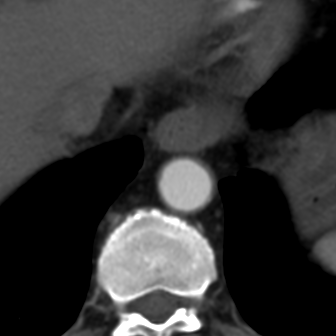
Axial CT angiography image of the aorta.
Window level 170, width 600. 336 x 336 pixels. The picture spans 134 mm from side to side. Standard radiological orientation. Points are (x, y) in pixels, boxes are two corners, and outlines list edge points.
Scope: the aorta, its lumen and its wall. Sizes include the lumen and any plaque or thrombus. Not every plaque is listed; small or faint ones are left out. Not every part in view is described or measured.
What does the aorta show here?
Aorta outline (179, 154) (199, 159) (209, 168) (216, 181) (211, 203) (204, 210) (191, 215) (172, 212) (161, 203) (156, 193) (158, 169) (169, 157): no aneurysm, dissection or stenosis, 25 x 24 mm.